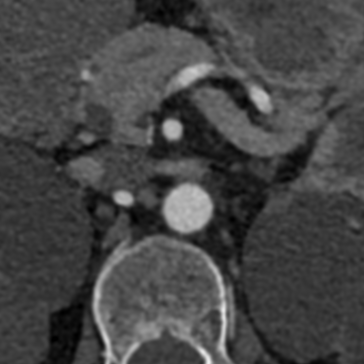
Axial CT angiogram image of the abdomen.
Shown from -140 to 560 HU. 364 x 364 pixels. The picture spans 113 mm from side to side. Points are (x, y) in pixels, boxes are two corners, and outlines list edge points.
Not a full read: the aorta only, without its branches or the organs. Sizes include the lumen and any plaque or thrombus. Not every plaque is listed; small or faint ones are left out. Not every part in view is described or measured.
Aorta:
Abdominal aorta (165, 185)-(211, 231): single lumen, without aneurysm or stenosis, measuring 15 by 14 mm. Contrast-filled lumen: about 340 HU.
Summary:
No aneurysm, dissection or stenosis here.